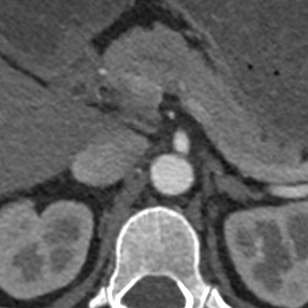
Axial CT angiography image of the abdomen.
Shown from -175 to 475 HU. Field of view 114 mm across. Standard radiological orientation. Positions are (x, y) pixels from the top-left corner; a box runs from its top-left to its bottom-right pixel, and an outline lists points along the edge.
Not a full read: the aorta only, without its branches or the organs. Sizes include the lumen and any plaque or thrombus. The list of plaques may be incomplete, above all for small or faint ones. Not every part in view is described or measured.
FINDINGS
Abdominal aorta outline (161, 155) (181, 155) (192, 168) (192, 181) (183, 192) (165, 194) (153, 184) (151, 165): single lumen, without aneurysm or stenosis, about 15 mm across.
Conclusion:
No aneurysm, dissection or stenosis here.